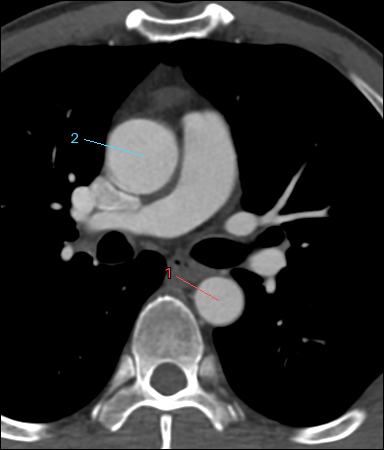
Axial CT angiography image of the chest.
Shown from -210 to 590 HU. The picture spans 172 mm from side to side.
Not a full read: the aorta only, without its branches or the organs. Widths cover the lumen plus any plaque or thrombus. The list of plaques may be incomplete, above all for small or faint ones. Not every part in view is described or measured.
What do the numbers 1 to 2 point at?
1. Lumen of the descending aorta.
2. Lumen of the proximal ascending aorta.
No aneurysm, dissection or stenosis here.